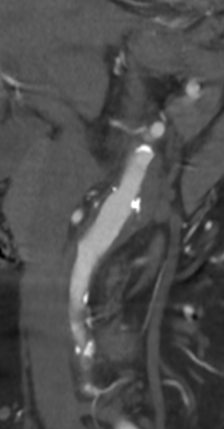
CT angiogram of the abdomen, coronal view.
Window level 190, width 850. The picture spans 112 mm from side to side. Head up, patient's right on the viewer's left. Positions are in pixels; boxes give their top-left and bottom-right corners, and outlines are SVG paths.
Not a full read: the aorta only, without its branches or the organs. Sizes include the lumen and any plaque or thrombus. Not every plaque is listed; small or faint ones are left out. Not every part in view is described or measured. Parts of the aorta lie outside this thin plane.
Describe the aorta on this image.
Abdominal aorta outline M134 148L153 153V207H144L148 211L138 222L97 258L84 308L71 312L63 260Z: dissection, with two lumens, greatest width here about 21 mm. True lumen: (x=106, y=227), near 340 HU. False lumen: outline M125 160L130 162L120 186L112 188L94 224L77 245L67 289L63 260L71 256L70 246L78 238L76 236L90 210L100 204L103 193L115 184L114 179Z; outline M130 213L133 214V221L124 233L125 236L118 237V232Z; outline M151 160L154 162L150 166L152 171L149 173L154 176L153 199L149 207L143 208L144 214L139 216L141 198L136 194L146 166Z.